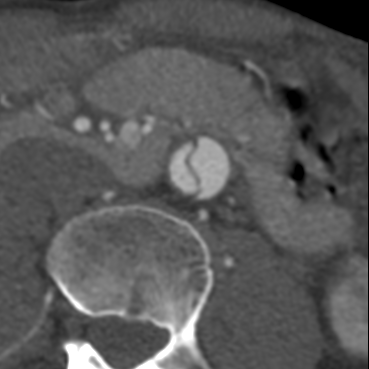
Axial CT angiogram image of the abdomen.
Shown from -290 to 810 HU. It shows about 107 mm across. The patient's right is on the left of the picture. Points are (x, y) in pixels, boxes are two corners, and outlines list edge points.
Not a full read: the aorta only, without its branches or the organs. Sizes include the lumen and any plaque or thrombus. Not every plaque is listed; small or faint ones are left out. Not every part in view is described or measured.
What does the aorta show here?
Abdominal aorta: outline (199, 138) (216, 140) (230, 164) (225, 185) (208, 199) (185, 194) (169, 173) (171, 156) (183, 144)
- finding: dissection, with two lumens
- size: measuring 18 by 17 mm
- true lumen: (180, 173), on the right side
- false lumen: outline (199, 138) (216, 140) (230, 164) (225, 185) (208, 199) (199, 199) (188, 160), along the left wall, near 430 HU